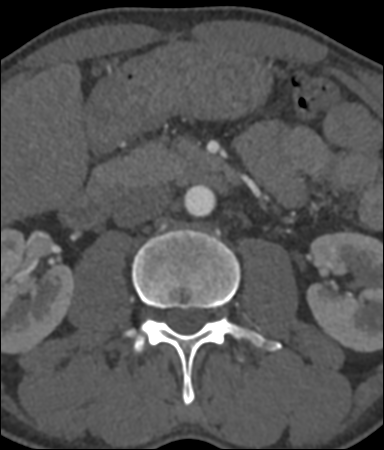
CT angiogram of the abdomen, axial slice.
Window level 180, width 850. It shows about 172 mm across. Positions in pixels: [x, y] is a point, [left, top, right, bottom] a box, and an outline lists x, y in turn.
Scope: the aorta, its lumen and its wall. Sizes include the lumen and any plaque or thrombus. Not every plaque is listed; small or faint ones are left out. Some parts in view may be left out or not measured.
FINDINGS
Abdominal aorta [186, 186, 213, 215]: unremarkable, diameter about 13 mm. Lumen: near 340 HU.
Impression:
Normal aorta here.